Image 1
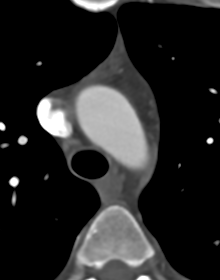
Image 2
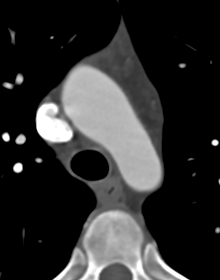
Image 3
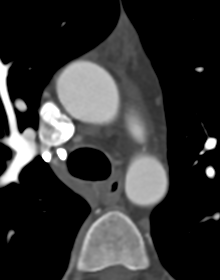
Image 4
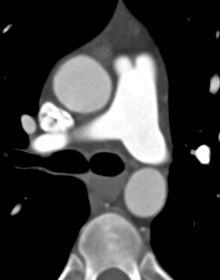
Axial CT angiography series of the aorta from top to bottom.
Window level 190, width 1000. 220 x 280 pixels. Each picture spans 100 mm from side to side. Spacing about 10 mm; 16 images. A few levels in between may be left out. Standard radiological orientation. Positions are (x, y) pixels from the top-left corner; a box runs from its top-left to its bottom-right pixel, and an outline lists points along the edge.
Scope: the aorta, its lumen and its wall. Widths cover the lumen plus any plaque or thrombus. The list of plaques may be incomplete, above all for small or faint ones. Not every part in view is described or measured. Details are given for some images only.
Image 2. Aortic arch outline (80, 65) (100, 71) (118, 86) (134, 116) (148, 135) (159, 161) (159, 180) (152, 188) (138, 190) (132, 187) (123, 177) (110, 151) (84, 134) (64, 113) (64, 84) (70, 73): normal, cut lengthwise, about 26 mm wide.
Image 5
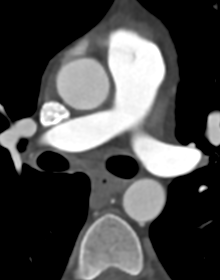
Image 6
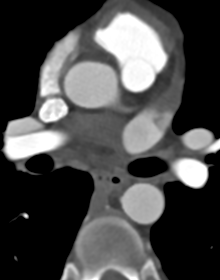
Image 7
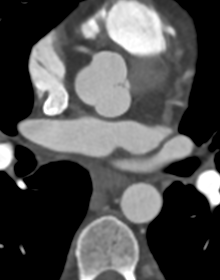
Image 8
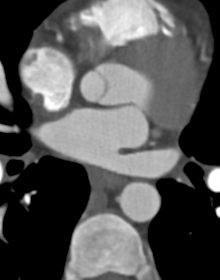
Image 6. Ascending aorta outline (80, 62) (97, 62) (114, 70) (117, 78) (117, 99) (113, 103) (96, 107) (80, 106) (66, 95) (64, 78) (69, 70): normal, measuring 26 by 21 mm. Descending thoracic aorta outline (135, 184) (152, 185) (161, 194) (161, 212) (152, 221) (135, 221) (122, 206) (123, 195): normal, diameter about 18 mm.
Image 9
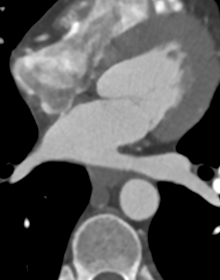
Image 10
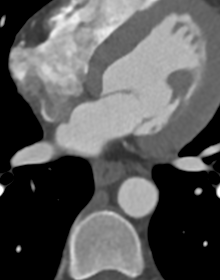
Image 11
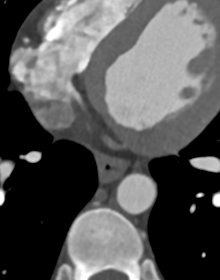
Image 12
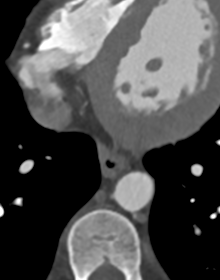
Image 9. Descending thoracic aorta outline (131, 179) (146, 181) (156, 191) (156, 208) (146, 218) (131, 218) (122, 208) (122, 188): normal, about 17 mm across.
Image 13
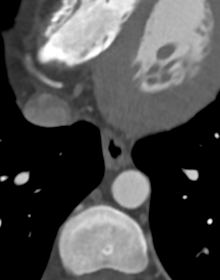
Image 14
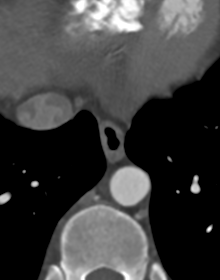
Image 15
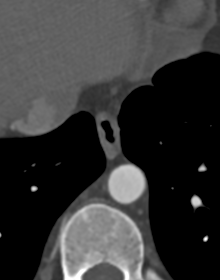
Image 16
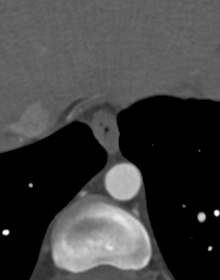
Image 15. Aorta outline (121, 166) (134, 166) (143, 176) (142, 191) (129, 202) (115, 199) (109, 190) (110, 175): unremarkable, about 17 mm across.
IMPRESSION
No aneurysm, dissection or stenosis on these images.